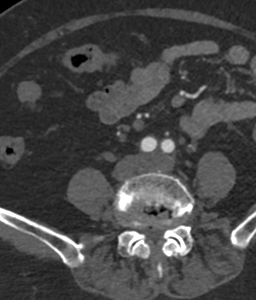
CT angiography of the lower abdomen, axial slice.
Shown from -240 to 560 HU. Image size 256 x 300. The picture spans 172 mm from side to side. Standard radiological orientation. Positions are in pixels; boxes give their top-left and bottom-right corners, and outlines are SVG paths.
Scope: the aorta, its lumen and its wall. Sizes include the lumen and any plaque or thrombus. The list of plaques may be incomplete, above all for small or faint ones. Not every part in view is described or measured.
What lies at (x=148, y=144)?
Contrast-filled lumen of the right iliac artery.
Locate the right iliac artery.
x1=141 y1=137 x2=156 y2=151.
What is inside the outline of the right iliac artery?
Contrast-filled lumen: near 360 HU.
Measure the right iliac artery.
Short axis about 10 mm (oblique cut).
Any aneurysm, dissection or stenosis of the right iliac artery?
Single lumen, without aneurysm or stenosis.
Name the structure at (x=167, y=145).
Contrast-filled lumen of the left iliac artery.
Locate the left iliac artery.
x1=161 y1=140 x2=173 y2=151.
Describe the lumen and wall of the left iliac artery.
Contrast-filled lumen: about 360 HU.
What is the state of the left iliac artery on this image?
Single lumen, without aneurysm or stenosis.
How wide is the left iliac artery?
About 8 mm wide, cut at a slant.